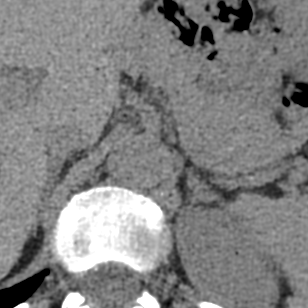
CT of the abdomen, axial slice.
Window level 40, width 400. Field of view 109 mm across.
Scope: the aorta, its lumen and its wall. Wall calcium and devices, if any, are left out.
The image passes through the abdominal aorta.
Impression:
Non-contrast CT. Attenuation in the aorta is near 50 HU. No aortic aneurysm.